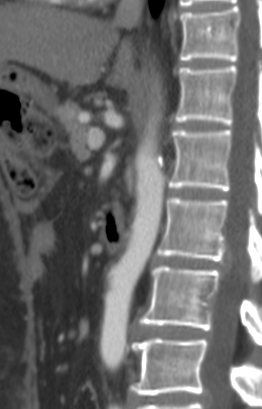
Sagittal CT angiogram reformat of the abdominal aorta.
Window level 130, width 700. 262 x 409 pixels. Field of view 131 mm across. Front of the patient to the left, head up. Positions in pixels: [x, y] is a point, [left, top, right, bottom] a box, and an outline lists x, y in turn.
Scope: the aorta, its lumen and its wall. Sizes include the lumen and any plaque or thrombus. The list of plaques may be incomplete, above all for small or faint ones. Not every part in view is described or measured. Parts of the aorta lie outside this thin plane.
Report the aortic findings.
Abdominal aorta outline [143, 108, 162, 108, 158, 139, 163, 209, 150, 254, 130, 296, 126, 349, 119, 364, 107, 366, 99, 339, 105, 312, 105, 271, 123, 251, 137, 182, 132, 158, 141, 137]: not aneurysmal, dissected or narrowed, only partly in this plane. Patent lumen: outline [148, 135, 153, 143, 153, 160, 159, 166, 164, 179, 161, 214, 150, 254, 131, 291, 126, 320, 126, 349, 119, 364, 107, 366, 101, 355, 100, 341, 105, 296, 109, 289, 108, 273, 127, 251, 128, 240, 132, 234, 131, 227, 137, 207, 136, 156]. Non-calcified plaque or thrombus: outline [133, 199, 136, 200, 135, 214, 130, 227, 131, 234, 127, 245, 124, 246, 124, 233]; outline [144, 108, 162, 109, 162, 132, 158, 138, 159, 152, 154, 149, 151, 134, 145, 137, 138, 151, 135, 150, 135, 143, 141, 137, 141, 116]. Calcified plaque: [160, 160].